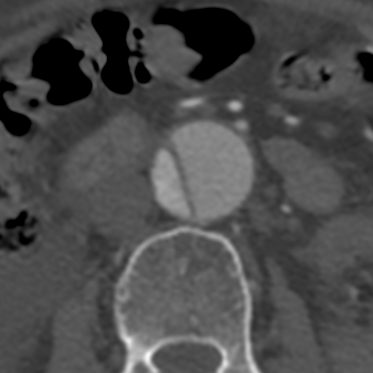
Axial CT angiography image of the abdomen.
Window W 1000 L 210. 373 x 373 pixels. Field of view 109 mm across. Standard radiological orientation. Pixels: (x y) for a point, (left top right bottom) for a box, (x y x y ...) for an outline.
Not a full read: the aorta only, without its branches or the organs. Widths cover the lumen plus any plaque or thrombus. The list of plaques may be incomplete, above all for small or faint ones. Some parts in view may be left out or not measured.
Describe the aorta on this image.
Abdominal aorta: outline (189 122 214 122 230 129 245 141 252 158 252 182 245 199 223 216 210 220 191 220 168 211 156 199 151 182 156 153 179 127)
- finding: dissection
- size: measuring 30 by 28 mm
- true lumen: outline (161 148 169 151 176 164 190 206 189 218 168 211 154 195 151 169), on the right side, near 310 HU
- false lumen: outline (189 122 214 122 230 129 245 141 252 158 252 182 245 199 223 216 210 220 191 220 195 208 186 196 184 169 170 142 170 136), about 230 HU